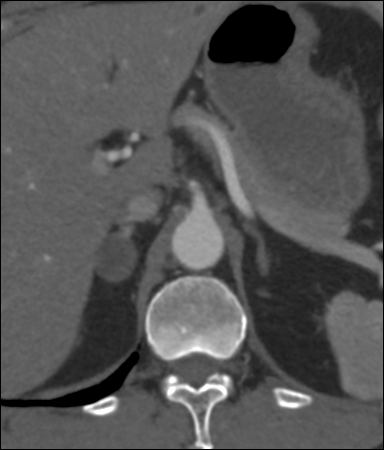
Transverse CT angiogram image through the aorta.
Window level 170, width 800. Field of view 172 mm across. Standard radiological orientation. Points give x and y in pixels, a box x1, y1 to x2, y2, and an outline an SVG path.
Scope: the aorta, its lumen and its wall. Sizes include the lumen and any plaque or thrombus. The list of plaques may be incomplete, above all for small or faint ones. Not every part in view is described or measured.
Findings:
Aorta outline M192 210H200L209 215L221 234L219 254L211 264L203 267L188 266L179 259L173 248L176 229Z: single lumen, without aneurysm or stenosis, about 24 mm across.
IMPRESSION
No aneurysm, dissection or stenosis here.